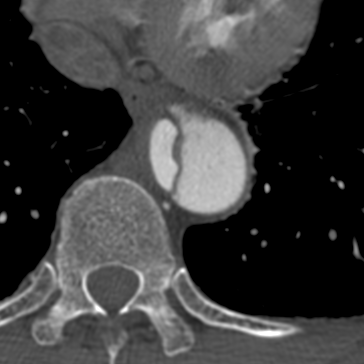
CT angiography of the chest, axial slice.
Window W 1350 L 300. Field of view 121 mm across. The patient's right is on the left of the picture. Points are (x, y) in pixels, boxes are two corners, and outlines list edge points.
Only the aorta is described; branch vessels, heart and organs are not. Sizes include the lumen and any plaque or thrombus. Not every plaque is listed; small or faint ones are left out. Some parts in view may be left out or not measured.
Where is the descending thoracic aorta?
(149, 106)-(247, 212).
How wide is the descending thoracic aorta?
Short axis about 30 mm (oblique cut).
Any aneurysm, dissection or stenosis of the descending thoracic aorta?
Dissection.
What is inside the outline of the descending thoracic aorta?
True lumen: outline (157, 119) (169, 119) (177, 127) (173, 157) (169, 159) (173, 166) (172, 192) (157, 183) (149, 163) (149, 131), along the right wall, about 640 HU. False lumen: outline (175, 106) (223, 123) (243, 149) (247, 161) (245, 188) (241, 196) (221, 212) (192, 212) (174, 200) (174, 160) (180, 155) (178, 143) (182, 139) (182, 123) (174, 115), on the left side, near 590 HU.